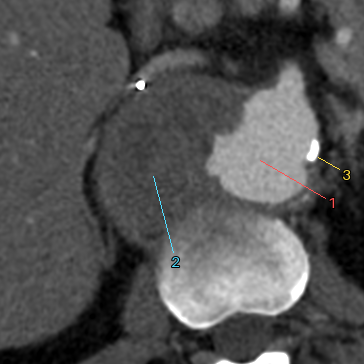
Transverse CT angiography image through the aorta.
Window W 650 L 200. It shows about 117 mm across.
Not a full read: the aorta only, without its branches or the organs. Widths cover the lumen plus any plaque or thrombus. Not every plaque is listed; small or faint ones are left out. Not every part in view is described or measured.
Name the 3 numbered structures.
1. Patent lumen of the aorta.
2. Non-calcified plaque or thrombus in the aorta.
3. Wall calcification in the aorta.
Aneurysm of the aorta. Calcified plaque and non-calcified plaque or thrombus.